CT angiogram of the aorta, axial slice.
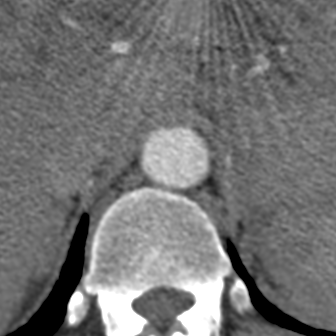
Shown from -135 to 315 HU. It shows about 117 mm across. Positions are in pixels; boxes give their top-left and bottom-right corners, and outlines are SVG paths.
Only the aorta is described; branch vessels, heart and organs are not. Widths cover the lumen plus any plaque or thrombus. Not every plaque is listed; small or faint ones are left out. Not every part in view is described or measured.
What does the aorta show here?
[{"segment": "aorta", "location": "x1=142 y1=125 x2=208 y2=188", "finding": "no aneurysm, dissection or stenosis", "size": "diameter about 23 mm"}]